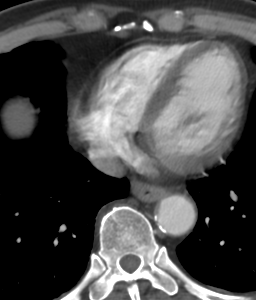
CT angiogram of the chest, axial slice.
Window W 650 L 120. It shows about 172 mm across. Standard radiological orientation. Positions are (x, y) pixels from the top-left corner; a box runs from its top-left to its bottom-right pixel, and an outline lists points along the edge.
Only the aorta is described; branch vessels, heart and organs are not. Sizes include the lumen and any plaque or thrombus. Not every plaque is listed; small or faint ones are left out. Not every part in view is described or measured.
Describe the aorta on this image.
Descending aorta: (155, 196)-(194, 234)
- finding: no aneurysm, dissection or stenosis
- size: measuring 27 by 26 mm
- wall calcification: (156, 217), along the right wall; (163, 230), along the right posterior wall